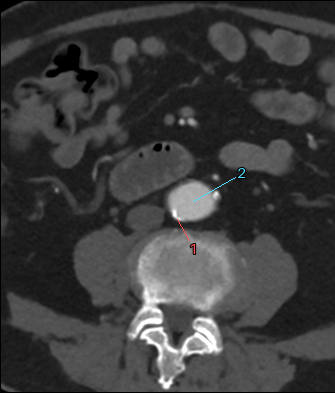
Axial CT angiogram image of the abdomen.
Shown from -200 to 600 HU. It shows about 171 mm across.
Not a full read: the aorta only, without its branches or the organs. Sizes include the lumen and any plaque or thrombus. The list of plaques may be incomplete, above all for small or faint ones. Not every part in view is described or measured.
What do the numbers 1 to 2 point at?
1. Wall calcification in the abdominal aorta.
2. Lumen of the abdominal aorta.
No aneurysm, dissection or stenosis here. Atherosclerosis, with aortic wall calcification.